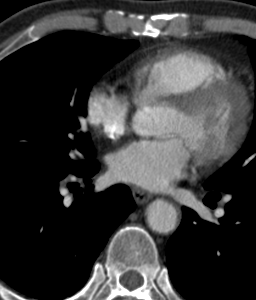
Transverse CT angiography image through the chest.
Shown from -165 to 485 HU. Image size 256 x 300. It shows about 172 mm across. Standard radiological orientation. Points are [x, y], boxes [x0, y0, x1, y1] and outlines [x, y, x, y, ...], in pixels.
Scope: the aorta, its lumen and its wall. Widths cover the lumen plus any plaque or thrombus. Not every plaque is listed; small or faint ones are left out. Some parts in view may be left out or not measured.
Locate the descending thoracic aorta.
Outline [157, 198, 171, 200, 176, 205, 179, 212, 178, 222, 175, 227, 166, 234, 156, 233, 144, 220, 145, 210].
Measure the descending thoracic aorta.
About 24 mm across.
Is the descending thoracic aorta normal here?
Single lumen, without aneurysm or stenosis.
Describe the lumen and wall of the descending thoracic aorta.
Patent lumen: outline [158, 200, 166, 203, 168, 206, 171, 205, 175, 211, 173, 227, 167, 231, 154, 229, 148, 219, 150, 206], about 240 HU. Non-calcified wall material: outline [147, 208, 149, 211, 147, 224, 144, 220, 144, 212], on the right side; [168, 201], on the left anterior side.